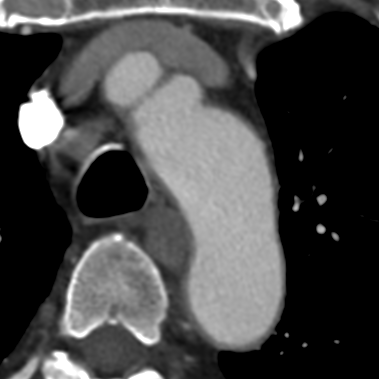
CT angiogram of the upper chest, axial slice.
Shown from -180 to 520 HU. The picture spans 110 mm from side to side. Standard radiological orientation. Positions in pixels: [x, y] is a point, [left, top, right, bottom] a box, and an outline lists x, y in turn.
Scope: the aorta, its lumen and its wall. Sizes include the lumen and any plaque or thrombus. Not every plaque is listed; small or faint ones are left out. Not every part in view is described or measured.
FINDINGS
Aortic arch outline [184, 88, 195, 88, 211, 107, 239, 118, 260, 139, 272, 181, 274, 232, 283, 268, 281, 298, 269, 329, 255, 343, 242, 347, 216, 343, 199, 333, 185, 314, 183, 294, 190, 271, 192, 233, 172, 193, 146, 165, 130, 119, 130, 110, 136, 104]: single lumen, without aneurysm or stenosis, seen along its length, about 30 mm in width.
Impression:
No aneurysm, dissection or stenosis here.